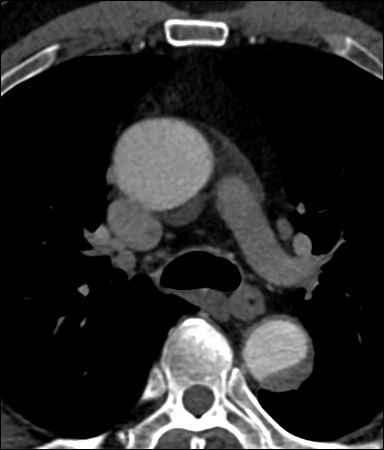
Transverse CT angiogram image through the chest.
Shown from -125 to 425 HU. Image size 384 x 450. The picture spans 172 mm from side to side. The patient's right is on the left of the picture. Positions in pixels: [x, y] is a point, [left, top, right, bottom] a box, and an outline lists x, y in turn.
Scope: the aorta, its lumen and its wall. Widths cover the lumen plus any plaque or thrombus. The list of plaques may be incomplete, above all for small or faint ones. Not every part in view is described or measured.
Aorta:
Ascending aorta [114, 119, 212, 209]: mildly dilated, 44 x 40 mm.
Descending aorta [243, 315, 312, 390]: non-enhancing thickening of the wall, 35 x 31 mm. Lumen: outline [270, 321, 287, 321, 296, 326, 305, 338, 305, 356, 291, 365, 258, 378, 246, 365, 246, 342, 256, 329], 60% of the cross-section. Wall thickening: [259, 323], on the anterior side; [288, 378], on the left posterior side.
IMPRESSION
Mild dilatation of the ascending aorta. Non-enhancing wall thickening of the descending aorta.